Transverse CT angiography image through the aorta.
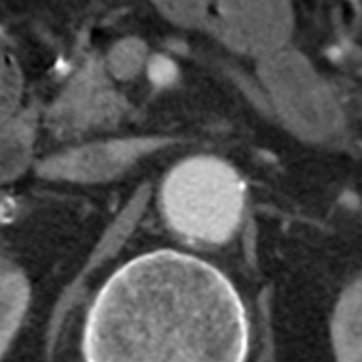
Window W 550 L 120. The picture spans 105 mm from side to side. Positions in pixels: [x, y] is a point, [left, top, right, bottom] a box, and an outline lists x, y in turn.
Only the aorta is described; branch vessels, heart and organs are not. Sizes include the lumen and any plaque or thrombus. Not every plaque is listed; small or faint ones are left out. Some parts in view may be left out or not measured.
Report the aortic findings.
Aorta [162, 158, 249, 247]: no aneurysm, dissection or stenosis, 27 x 25 mm. Lumen: near 260 HU. Non-calcified plaque or thrombus: [197, 240], on the posterior side.